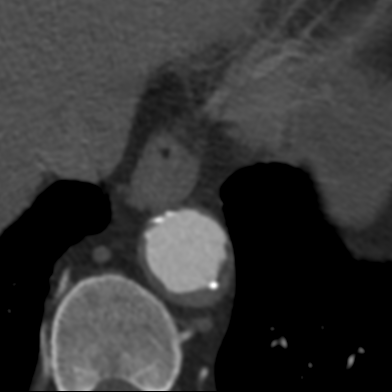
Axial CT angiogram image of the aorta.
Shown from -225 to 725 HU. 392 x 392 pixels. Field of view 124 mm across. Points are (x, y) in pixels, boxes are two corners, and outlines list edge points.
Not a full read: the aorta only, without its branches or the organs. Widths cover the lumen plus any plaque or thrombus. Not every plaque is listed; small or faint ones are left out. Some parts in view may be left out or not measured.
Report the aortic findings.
Aorta outline (180, 209) (194, 209) (214, 220) (233, 254) (231, 285) (218, 300) (206, 306) (188, 306) (169, 298) (147, 278) (141, 265) (143, 240) (152, 222) (164, 212): no aneurysm, dissection or stenosis, diameter about 30 mm. Lumen: outline (180, 209) (194, 209) (208, 216) (225, 235) (225, 257) (216, 270) (216, 280) (191, 291) (169, 291) (152, 272) (145, 257) (145, 246) (154, 240) (156, 230) (176, 222). Non-calcified plaque or thrombus: outline (227, 251) (233, 254) (233, 278) (218, 300) (206, 306) (188, 306) (169, 298) (169, 292) (201, 290) (207, 297) (218, 290) (224, 282) (217, 281) (217, 270), along the left posterior wall, near 60 HU. Wall calcification: (213, 285), along the left posterior wall.